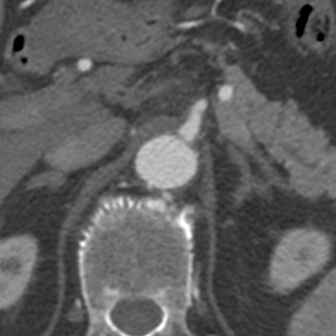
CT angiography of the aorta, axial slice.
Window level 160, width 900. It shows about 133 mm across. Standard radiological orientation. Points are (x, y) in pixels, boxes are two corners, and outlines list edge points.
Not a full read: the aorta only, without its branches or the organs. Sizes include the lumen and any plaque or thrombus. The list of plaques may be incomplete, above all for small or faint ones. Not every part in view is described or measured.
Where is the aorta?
Outline (163, 136) (173, 136) (195, 155) (194, 172) (183, 183) (156, 186) (150, 184) (137, 169) (139, 151) (149, 141).
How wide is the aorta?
23 x 20 mm.
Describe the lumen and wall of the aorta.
Lumen: about 360 HU.
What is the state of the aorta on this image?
Single lumen, without aneurysm or stenosis.